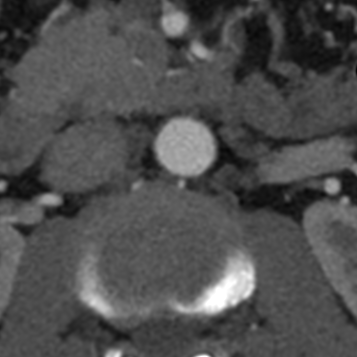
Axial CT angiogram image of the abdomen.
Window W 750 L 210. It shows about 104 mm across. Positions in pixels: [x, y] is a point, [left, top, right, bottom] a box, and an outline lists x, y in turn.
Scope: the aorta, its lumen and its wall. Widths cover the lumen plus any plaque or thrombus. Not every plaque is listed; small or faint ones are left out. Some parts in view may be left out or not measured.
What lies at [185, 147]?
Lumen of the abdominal aorta.
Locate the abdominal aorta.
[158, 118, 212, 175].
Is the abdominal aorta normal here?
Normal.
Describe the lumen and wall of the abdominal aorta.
Lumen: near 310 HU.
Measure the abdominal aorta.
About 17 mm across.